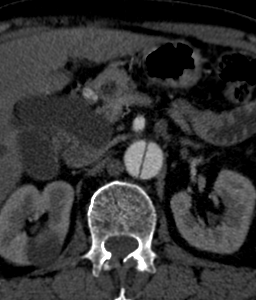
CT angiography of the abdomen, axial slice.
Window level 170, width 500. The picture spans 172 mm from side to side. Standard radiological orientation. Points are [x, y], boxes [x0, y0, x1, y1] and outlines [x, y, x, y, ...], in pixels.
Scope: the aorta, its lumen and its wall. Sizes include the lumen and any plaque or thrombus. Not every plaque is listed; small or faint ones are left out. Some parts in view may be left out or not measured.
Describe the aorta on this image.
Abdominal aorta: [126, 144, 161, 178]
- finding: dissection
- size: diameter about 24 mm
- true lumen: outline [134, 144, 144, 145, 142, 154, 140, 155, 138, 172, 135, 174, 128, 169, 126, 164, 127, 152], along the right wall, about 240 HU
- false lumen: outline [148, 145, 157, 146, 161, 150, 161, 166, 156, 174, 148, 178, 143, 178, 141, 175, 144, 168, 144, 161, 147, 158, 146, 153], on the left side, about 230 HU